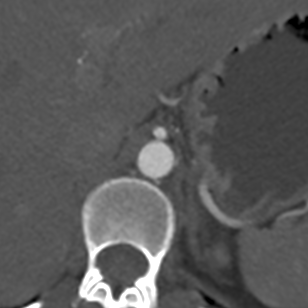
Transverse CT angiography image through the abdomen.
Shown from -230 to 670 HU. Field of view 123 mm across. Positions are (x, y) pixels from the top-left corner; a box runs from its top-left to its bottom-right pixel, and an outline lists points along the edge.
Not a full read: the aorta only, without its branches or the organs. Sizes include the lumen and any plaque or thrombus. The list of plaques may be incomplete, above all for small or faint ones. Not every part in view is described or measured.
FINDINGS
Abdominal aorta (139, 144)-(170, 174): unremarkable, 13 x 12 mm.
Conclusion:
Normal aorta here.